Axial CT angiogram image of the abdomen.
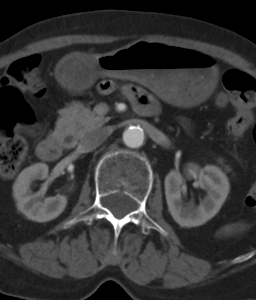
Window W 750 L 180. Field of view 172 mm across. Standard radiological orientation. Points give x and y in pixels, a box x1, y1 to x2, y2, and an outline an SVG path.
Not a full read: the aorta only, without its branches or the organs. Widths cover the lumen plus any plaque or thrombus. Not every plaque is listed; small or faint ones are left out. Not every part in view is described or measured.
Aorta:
Abdominal aorta x1=123 y1=126 x2=143 y2=147: not aneurysmal, dissected or narrowed, measuring 16 by 14 mm. Contrast-filled lumen: about 310 HU. Calcified plaque: (x=132, y=127), on the anterior side.
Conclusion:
No aneurysm, dissection or stenosis here. Atherosclerosis, with calcified plaque.